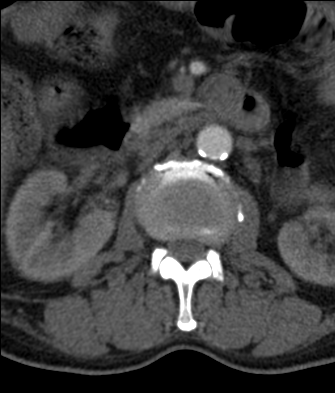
Transverse CT angiography image through the abdomen.
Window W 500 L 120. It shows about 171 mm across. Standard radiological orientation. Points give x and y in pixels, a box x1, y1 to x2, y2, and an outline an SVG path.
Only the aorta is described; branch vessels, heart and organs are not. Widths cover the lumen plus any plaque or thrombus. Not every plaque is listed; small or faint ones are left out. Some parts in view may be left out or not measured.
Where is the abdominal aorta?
Outline M207 127H220L227 132L230 138V152L224 159H210L198 152L199 135Z.
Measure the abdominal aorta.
Diameter about 17 mm.
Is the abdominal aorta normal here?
No aneurysm, dissection or stenosis.
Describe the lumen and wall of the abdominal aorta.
Contrast-filled lumen: outline M208 127H220L227 132L230 138V148L227 151L223 148L218 155L208 156L203 150L198 139L199 135Z, near 190 HU. Calcified plaque: (x=202, y=153), on the right posterior side; (x=224, y=156), on the left posterior side.